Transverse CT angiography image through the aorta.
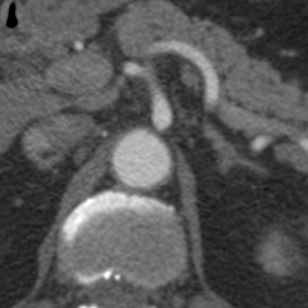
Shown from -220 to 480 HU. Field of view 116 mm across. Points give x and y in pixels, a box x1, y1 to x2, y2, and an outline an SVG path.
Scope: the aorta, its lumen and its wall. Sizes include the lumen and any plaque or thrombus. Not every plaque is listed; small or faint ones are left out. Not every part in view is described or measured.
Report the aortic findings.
Aorta: x1=112 y1=129 x2=170 y2=187
- finding: no aneurysm, dissection or stenosis
- size: diameter about 22 mm
- lumen: about 270 HU